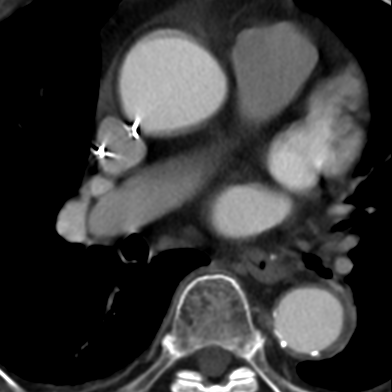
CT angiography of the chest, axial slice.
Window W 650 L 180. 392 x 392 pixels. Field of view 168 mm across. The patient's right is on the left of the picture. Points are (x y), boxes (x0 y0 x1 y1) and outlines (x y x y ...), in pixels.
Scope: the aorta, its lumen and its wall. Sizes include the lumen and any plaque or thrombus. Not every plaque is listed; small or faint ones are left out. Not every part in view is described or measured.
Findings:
Proximal ascending aorta outline (154 39 185 39 204 50 214 60 224 77 224 95 211 113 189 124 158 130 143 128 138 119 133 119 128 114 122 97 123 67 129 53 140 42): borderline in width, below aneurysm size; no dissection or stenosis, short axis about 39 mm (oblique cut).
Descending thoracic aorta outline (304 289 327 292 341 309 338 333 317 355 283 347 279 343 276 322 273 319 273 311 287 295): single lumen, without aneurysm or stenosis, 30 x 28 mm. Calcified plaque: (278 334), on the right side; (283 343), on the right posterior side; (314 353), along the posterior wall.
IMPRESSION
Borderline calibre of the proximal ascending aorta. Atherosclerosis, with aortic wall calcification.